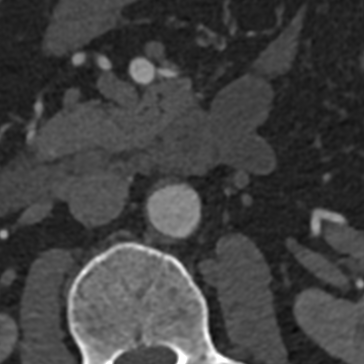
Transverse CT angiography image through the abdomen.
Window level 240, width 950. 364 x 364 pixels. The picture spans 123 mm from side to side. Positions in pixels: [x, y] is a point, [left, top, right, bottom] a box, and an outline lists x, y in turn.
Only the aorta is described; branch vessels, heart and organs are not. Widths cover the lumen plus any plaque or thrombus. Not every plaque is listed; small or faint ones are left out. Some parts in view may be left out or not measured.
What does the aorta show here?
Abdominal aorta [148, 185, 200, 236]: no aneurysm, dissection or stenosis, measuring 18 by 18 mm.